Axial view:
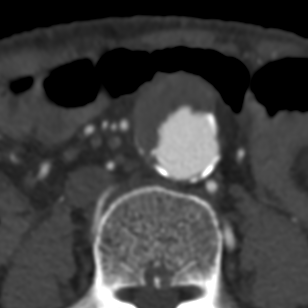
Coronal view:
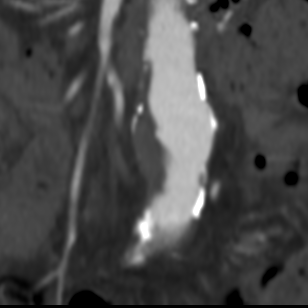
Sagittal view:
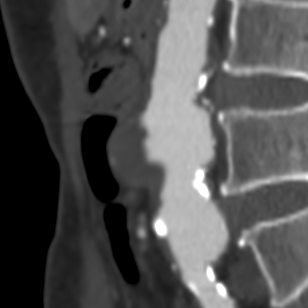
Enlarged CT angiography views of one spot on the aorta in three planes.
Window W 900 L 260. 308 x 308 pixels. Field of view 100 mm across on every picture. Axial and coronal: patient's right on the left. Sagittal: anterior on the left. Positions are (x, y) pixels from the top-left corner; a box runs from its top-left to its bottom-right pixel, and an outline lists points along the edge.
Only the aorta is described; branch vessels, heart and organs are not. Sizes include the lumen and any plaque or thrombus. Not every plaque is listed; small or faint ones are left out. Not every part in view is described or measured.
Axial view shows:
Abdominal aorta (133, 72)-(219, 178): aneurysmal, 38 x 27 mm. Contrast-filled lumen: (186, 137), on the left posterior side, about 470 HU. Non-calcified wall material: outline (161, 72) (192, 72) (200, 76) (211, 91) (211, 106) (181, 106) (157, 128) (158, 138) (148, 141) (140, 137) (136, 129) (133, 96) (147, 78), along the right anterior wall, about 50 HU. Calcified plaque: (163, 172), along the posterior wall; (208, 170), on the left posterior side; (210, 119), along the left wall.
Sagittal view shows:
Abdominal aorta (152, 0)-(219, 95): single lumen, without aneurysm or stenosis, greatest width here about 18 mm. Contrast-filled lumen: (182, 46). Non-calcified wall material: (212, 52). Calcified plaque: (209, 20).
Abdominal aorta outline (206, 69) (214, 72) (203, 88) (213, 100) (213, 155) (205, 179) (223, 215) (227, 259) (210, 267) (169, 267) (177, 261) (165, 260) (152, 232) (150, 188) (126, 179) (107, 146) (118, 126) (144, 113) (152, 80) (190, 96) (195, 76): aneurysmal, up to about 28 mm wide on this picture. Contrast-filled lumen: (170, 142). Non-calcified wall material: (129, 151); (166, 248). Calcified plaque: (160, 228); (202, 81); (203, 189).
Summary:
Aneurysm of the abdominal aorta. Calcified and non-calcified wall material.